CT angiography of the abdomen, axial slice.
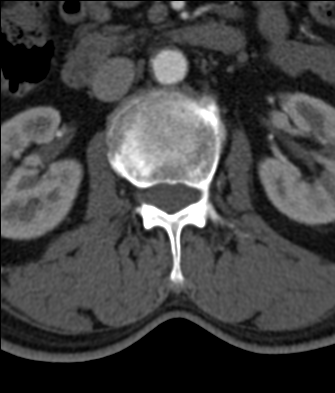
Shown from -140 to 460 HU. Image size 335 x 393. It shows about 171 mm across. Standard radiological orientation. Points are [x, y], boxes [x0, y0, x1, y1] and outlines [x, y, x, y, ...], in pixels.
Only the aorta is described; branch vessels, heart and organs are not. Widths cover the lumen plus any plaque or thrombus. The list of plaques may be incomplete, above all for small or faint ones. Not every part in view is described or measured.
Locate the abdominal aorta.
[148, 45, 188, 84].
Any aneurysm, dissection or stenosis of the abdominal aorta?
No aneurysm, dissection or stenosis.
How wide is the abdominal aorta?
Measuring 20 by 20 mm.
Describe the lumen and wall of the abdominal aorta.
Contrast-filled lumen: outline [166, 50, 179, 52, 185, 60, 184, 75, 173, 83, 161, 83, 153, 69, 152, 60, 161, 51], near 270 HU. Non-calcified wall material: outline [165, 45, 175, 46, 179, 50, 161, 50, 151, 60, 154, 71, 151, 73, 148, 67, 149, 58, 156, 48], along the right anterior wall, near 50 HU.